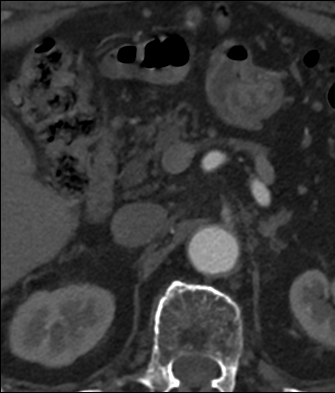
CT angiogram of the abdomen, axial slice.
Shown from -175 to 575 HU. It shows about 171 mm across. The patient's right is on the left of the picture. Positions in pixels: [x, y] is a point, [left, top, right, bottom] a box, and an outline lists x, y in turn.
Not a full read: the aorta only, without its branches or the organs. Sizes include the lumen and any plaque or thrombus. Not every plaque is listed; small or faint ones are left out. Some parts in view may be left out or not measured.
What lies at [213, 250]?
Contrast-filled lumen of the abdominal aorta.
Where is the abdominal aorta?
[190, 228, 236, 271].
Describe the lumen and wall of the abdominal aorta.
Contrast-filled lumen: about 290 HU.
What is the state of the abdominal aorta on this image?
Single lumen, without aneurysm or stenosis.
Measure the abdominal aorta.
Diameter about 23 mm.